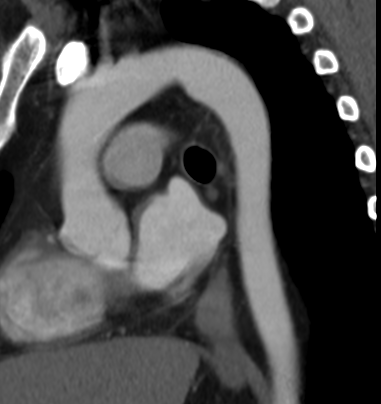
Oblique sagittal (candy-cane) CT angiogram reformat of the thoracic aorta.
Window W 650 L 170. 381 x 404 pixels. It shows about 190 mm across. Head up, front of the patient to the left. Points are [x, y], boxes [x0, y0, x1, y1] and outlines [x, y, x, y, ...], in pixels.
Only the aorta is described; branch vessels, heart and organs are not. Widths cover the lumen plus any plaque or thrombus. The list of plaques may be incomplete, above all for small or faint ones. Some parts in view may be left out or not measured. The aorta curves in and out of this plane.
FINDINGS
Aorta from the ascending part to the descending thoracic part outline [176, 47, 224, 57, 244, 74, 262, 106, 269, 138, 266, 215, 293, 342, 294, 403, 275, 400, 273, 360, 248, 295, 230, 134, 220, 115, 177, 78, 115, 123, 95, 157, 103, 191, 124, 215, 127, 230, 61, 231, 60, 131, 72, 87, 124, 57]: not aneurysmal, dissected or narrowed, greatest width here about 26 mm.
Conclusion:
No aneurysm, dissection or stenosis here.